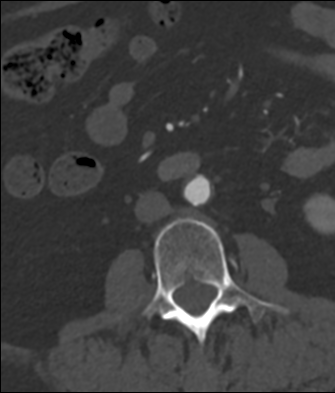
Axial CT angiogram image of the abdomen.
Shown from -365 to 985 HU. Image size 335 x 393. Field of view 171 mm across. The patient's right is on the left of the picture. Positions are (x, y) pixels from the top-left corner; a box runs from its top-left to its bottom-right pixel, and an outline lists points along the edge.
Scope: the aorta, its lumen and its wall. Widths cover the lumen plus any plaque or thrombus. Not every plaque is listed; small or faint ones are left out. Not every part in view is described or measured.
Findings:
Abdominal aorta (183, 174)-(209, 205): single lumen, without aneurysm or stenosis, measuring 17 by 14 mm. Non-calcified plaque or thrombus: (190, 177), on the right anterior side.
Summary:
No aneurysm, dissection or stenosis here. Atherosclerosis, with non-calcified plaque or thrombus.